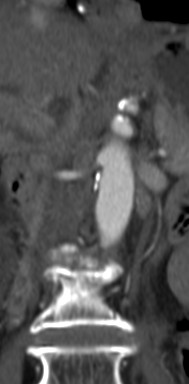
CT angiogram of the abdomen, coronal view.
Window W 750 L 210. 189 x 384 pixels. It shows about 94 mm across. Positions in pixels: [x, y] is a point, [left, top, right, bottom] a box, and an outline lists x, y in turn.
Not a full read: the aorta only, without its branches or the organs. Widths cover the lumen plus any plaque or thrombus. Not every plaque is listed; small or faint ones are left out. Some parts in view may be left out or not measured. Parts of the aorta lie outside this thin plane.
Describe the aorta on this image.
Abdominal aorta outline [106, 142, 120, 142, 121, 148, 127, 153, 133, 179, 131, 206, 126, 223, 119, 236, 113, 241, 104, 241, 102, 238, 103, 234, 96, 212, 100, 193, 95, 191, 93, 186, 100, 165, 97, 161, 97, 150, 104, 149]: not aneurysmal, dissected or narrowed, greatest width here about 18 mm. Calcified plaque: [97, 177].